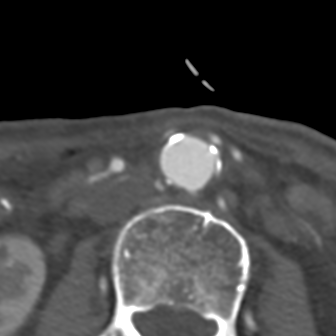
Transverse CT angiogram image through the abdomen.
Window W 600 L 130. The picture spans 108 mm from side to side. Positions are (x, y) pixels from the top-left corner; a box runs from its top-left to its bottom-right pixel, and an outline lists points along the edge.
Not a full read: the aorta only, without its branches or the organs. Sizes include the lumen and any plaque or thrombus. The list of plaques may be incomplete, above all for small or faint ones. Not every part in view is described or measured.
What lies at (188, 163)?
Lumen of the abdominal aorta.
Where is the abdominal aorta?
(161, 133)-(221, 189).
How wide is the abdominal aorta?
Measuring 20 by 17 mm.
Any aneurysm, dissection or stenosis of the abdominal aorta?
Single lumen, without aneurysm or stenosis.
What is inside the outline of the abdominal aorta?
Lumen: about 290 HU. Wall calcification: (175, 138), on the right anterior side; (213, 149), on the left side.